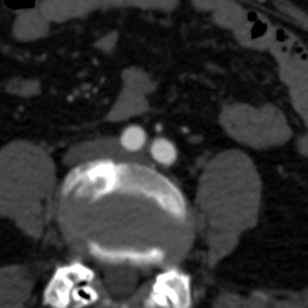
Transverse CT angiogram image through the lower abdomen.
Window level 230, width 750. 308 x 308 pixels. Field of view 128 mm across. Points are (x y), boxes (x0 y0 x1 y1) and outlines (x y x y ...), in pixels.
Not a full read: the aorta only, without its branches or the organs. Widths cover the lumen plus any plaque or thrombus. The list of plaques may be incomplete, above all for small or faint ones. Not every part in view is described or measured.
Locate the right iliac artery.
(122 128 143 149).
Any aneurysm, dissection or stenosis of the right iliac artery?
No aneurysm, dissection or stenosis.
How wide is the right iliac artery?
About 10 mm across.
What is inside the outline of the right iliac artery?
Patent lumen: about 380 HU.
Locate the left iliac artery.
(153 141 173 162).
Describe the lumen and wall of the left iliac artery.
Patent lumen: about 380 HU.
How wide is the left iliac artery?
About 9 mm wide, cut at a slant.
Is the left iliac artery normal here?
Single lumen, without aneurysm or stenosis.